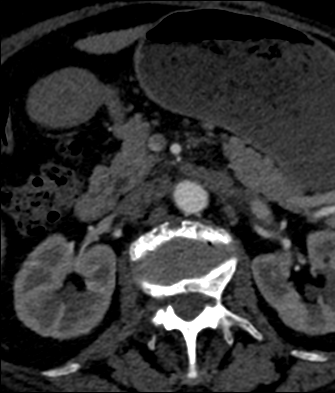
Axial CT angiography image of the abdomen.
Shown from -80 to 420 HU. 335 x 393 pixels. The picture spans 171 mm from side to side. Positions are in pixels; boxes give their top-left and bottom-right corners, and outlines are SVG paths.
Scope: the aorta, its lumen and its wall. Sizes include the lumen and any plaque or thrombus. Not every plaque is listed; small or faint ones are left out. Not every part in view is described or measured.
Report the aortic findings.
Abdominal aorta: x1=176 y1=183 x2=205 y2=211
- finding: no aneurysm, dissection or stenosis
- size: 17 x 14 mm
- contrast-filled lumen: near 240 HU